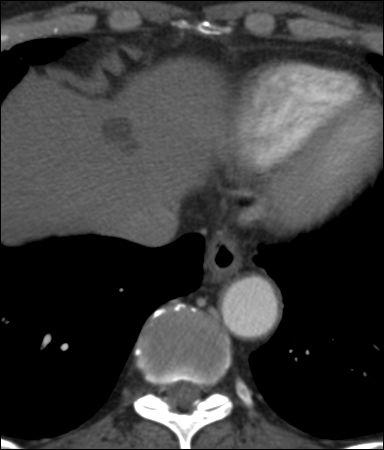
Transverse CT angiography image through the chest.
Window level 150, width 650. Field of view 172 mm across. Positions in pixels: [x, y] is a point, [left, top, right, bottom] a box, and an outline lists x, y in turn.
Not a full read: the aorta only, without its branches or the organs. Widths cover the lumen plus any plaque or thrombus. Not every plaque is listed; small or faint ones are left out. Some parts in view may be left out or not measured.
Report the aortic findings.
Descending thoracic aorta [222, 278, 276, 335]: single lumen, without aneurysm or stenosis, 27 x 24 mm.